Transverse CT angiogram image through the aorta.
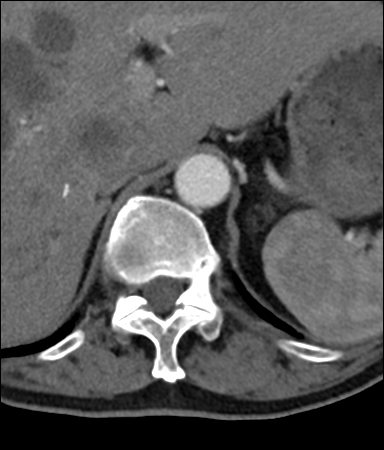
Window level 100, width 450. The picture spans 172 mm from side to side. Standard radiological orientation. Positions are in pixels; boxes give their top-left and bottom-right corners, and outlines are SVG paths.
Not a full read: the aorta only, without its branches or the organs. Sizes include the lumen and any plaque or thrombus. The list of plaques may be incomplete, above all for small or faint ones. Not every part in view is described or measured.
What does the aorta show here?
Aorta: outline M199 155L217 158L227 170L228 190L212 204H193L186 201L177 186V171L190 158Z
- finding: single lumen, without aneurysm or stenosis
- size: 24 x 22 mm
- contrast-filled lumen: near 210 HU